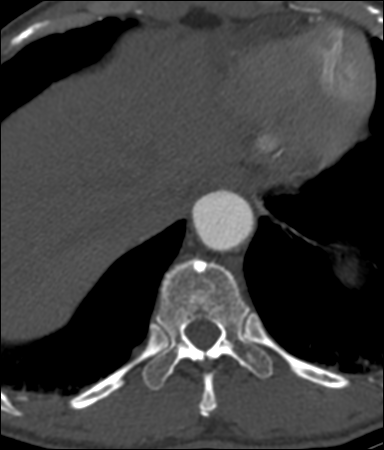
Axial CT angiography image of the aorta.
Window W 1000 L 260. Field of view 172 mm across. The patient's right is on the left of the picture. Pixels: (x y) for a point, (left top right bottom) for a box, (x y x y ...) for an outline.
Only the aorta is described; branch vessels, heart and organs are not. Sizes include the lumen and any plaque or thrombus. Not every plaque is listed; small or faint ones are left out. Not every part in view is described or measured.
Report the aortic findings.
[{"segment": "aorta", "location": "(195 192 251 248)", "finding": "not aneurysmal, dissected or narrowed", "size": "about 25 mm across"}]